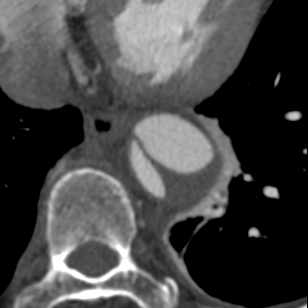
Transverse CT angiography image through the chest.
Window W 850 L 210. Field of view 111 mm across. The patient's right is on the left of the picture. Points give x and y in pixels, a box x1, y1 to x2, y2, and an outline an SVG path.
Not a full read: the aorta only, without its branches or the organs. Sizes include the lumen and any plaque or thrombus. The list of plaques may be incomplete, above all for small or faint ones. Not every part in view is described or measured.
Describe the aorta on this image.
Descending aorta x1=131 y1=114 x2=220 y2=205: dissection, measuring 36 by 28 mm. True lumen: outline M133 142L158 174L164 188L162 197L154 195L139 180L131 165Z, along the right posterior wall, near 380 HU. False lumen: (x=175, y=143), along the anterior wall, about 360 HU. Non-calcified plaque or thrombus: outline M215 158L220 167L209 180L212 186L195 193V201L188 205H170L164 201L171 180L193 178Z, on the left posterior side, about 40 HU.